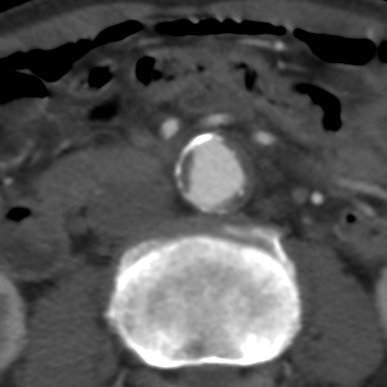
Axial CT angiography image of the abdomen.
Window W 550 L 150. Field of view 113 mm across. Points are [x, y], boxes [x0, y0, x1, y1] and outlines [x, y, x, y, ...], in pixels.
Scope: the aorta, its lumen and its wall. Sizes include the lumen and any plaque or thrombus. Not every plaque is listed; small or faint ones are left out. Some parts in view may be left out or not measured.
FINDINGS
Abdominal aorta [173, 131, 252, 210]: non-enhancing wall thickening beside the lumen, measuring 24 by 22 mm. Contrast-filled lumen: outline [218, 137, 232, 153, 242, 179, 236, 184, 236, 192, 203, 210, 188, 197, 195, 149], taking 55% of the vessel's area. Wall thickening: outline [184, 152, 194, 156, 188, 193, 180, 190, 177, 175], on the right side; [233, 200], on the left posterior side; outline [225, 137, 236, 140, 250, 157, 252, 183, 248, 191, 242, 185, 244, 177, 233, 153, 221, 143], along the left wall. Wall calcification: [200, 139], on the right anterior side.
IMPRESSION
Non-enhancing wall thickening of the abdominal aorta. Aortic wall calcification.